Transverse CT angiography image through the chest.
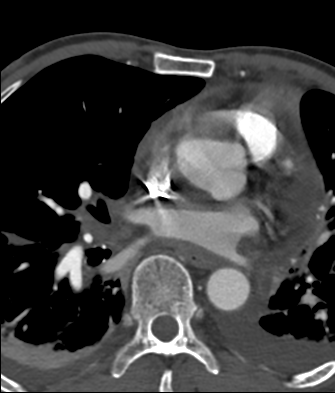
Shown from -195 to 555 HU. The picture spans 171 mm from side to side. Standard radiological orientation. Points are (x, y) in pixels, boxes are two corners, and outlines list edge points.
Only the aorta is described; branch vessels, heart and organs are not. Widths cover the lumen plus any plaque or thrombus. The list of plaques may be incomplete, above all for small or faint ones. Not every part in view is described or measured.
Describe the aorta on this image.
Proximal ascending aorta: (177, 139)-(244, 198)
- finding: unremarkable
- size: about 28 mm wide, cut at a slant
Descending thoracic aorta: (208, 270)-(248, 308)
- finding: normal
- size: 21 x 20 mm